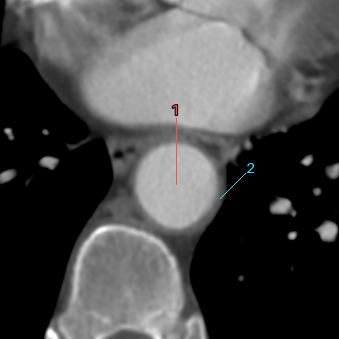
CT angiogram of the chest, axial slice.
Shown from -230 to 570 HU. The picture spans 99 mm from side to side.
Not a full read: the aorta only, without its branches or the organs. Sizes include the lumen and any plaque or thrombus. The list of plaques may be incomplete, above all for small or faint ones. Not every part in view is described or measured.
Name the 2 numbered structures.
1. Patent lumen of the descending thoracic aorta.
2. Non-calcified wall material in the descending thoracic aorta.
No aneurysm, dissection or stenosis here. Atherosclerosis, with non-calcified plaque or thrombus.